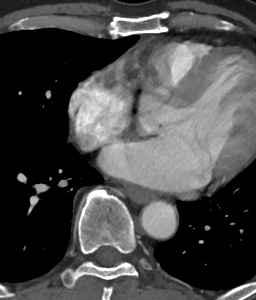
CT angiogram of the chest, axial slice.
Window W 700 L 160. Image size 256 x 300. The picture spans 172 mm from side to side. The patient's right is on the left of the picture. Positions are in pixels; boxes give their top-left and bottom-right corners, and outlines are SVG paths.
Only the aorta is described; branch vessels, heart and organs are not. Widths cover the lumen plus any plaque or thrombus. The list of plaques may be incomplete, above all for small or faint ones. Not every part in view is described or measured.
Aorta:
Descending aorta outline M153 201L165 202L175 209L176 225L174 231L167 237H154L141 225V211L146 205Z: single lumen, without aneurysm or stenosis, about 25 mm across. Patent lumen: about 280 HU.
Conclusion:
No aneurysm, dissection or stenosis here.